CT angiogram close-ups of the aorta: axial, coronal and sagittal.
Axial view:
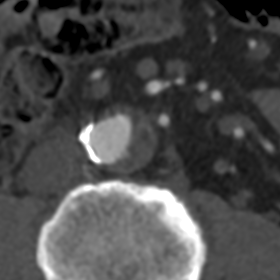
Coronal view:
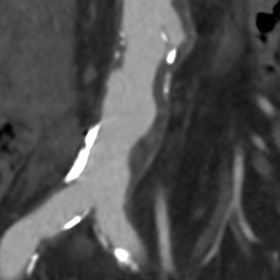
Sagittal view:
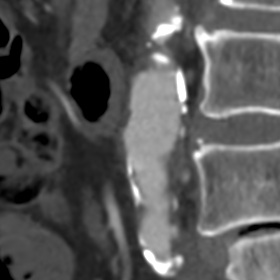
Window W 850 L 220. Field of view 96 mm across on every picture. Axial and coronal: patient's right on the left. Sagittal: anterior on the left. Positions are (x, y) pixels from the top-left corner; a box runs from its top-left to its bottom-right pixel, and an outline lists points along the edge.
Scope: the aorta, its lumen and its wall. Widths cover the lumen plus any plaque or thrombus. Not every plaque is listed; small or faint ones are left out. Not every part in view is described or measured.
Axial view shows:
Abdominal aorta (79, 103)-(155, 170): stenosis, measuring 26 by 23 mm. Contrast-filled lumen: (111, 138), taking 30% of the vessel's area. Non-calcified wall material: (141, 141), on the left side. Calcified plaque: (86, 137), on the right side.
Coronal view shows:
Abdominal aorta outline (119, 0) (186, 0) (192, 18) (192, 47) (176, 54) (170, 73) (163, 136) (149, 167) (123, 191) (50, 201) (68, 187) (64, 179) (87, 131) (103, 116) (122, 27) (113, 13): luminal narrowing, up to about 23 mm wide on this picture. Contrast-filled lumen: (130, 105). Non-calcified wall material: (144, 149); (181, 8). Calcified plaque: (74, 172); (163, 36); (170, 58).
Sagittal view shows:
Abdominal aorta (113, 0)-(186, 200): stenosis, up to about 21 mm wide on this picture. Contrast-filled lumen: (152, 120). Non-calcified wall material: (150, 11); (173, 161). Calcified plaque: (136, 191); (164, 29); (181, 90).
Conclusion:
Stenosis of the abdominal aorta. Aortic wall calcification.